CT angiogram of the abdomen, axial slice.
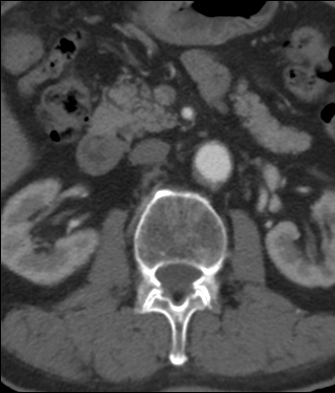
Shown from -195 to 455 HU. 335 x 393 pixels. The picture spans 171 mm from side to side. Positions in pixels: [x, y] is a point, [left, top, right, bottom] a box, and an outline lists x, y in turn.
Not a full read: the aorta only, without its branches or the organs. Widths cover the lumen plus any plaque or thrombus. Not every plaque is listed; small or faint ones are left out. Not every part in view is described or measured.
FINDINGS
Abdominal aorta [197, 144, 230, 180]: single lumen, without aneurysm or stenosis, 20 x 17 mm. Lumen: near 270 HU.
Impression:
No aneurysm, dissection or stenosis here.